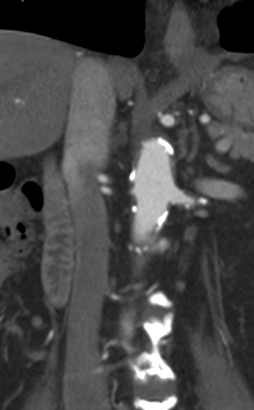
Coronal CT angiography reformat of the abdominal aorta.
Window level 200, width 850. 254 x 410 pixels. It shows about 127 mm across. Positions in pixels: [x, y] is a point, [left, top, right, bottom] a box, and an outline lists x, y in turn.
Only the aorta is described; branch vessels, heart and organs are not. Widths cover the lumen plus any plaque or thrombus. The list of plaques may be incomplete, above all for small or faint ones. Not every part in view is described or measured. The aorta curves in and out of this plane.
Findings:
Abdominal aorta [130, 137, 181, 233]: single lumen, without aneurysm or stenosis, up to about 19 mm wide on this picture. Patent lumen: [154, 186], about 400 HU. Non-calcified wall material: [134, 200]. Wall calcification: [132, 176]; [134, 208]; [162, 218]; [170, 150].
Conclusion:
No aneurysm, dissection or stenosis here. Atherosclerosis, with calcified and non-calcified wall material.